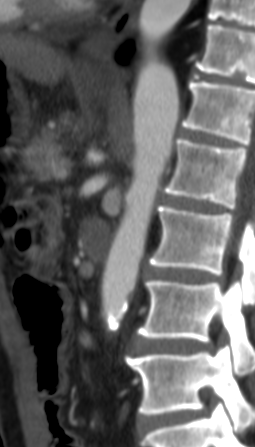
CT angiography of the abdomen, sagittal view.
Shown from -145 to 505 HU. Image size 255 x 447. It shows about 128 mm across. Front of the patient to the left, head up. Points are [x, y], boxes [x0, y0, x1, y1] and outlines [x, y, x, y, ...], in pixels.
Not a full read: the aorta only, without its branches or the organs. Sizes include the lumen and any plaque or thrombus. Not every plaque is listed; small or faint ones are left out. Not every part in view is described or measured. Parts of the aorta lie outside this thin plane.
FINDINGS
Descending thoracic aorta outline [146, 0, 196, 0, 190, 0, 175, 22, 155, 39, 146, 37, 141, 25, 142, 10]: single lumen, without aneurysm or stenosis, only partly in this plane.
Aorta from the diaphragm to the abdominal part outline [149, 62, 163, 65, 174, 81, 173, 156, 168, 175, 157, 181, 149, 208, 143, 235, 145, 256, 137, 263, 138, 288, 119, 329, 106, 332, 101, 316, 104, 274, 128, 212, 126, 195, 135, 181, 135, 96]: not aneurysmal, dissected or narrowed, up to about 22 mm wide on this picture. Non-calcified wall material: [133, 292]; [162, 176]; outline [170, 151, 173, 152, 173, 156, 170, 165, 165, 168, 164, 162]. Calcified plaque: [113, 326].
Summary:
No aneurysm, dissection or stenosis here. Atherosclerosis, with calcified and non-calcified wall material.